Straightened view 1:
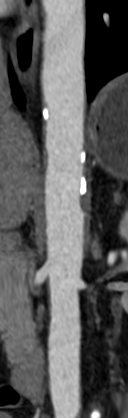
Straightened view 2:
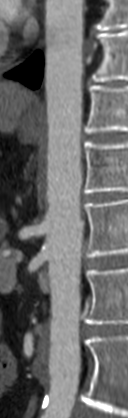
Straightened (curved planar) CT angiography reformats of the aorta in two planes at right angles.
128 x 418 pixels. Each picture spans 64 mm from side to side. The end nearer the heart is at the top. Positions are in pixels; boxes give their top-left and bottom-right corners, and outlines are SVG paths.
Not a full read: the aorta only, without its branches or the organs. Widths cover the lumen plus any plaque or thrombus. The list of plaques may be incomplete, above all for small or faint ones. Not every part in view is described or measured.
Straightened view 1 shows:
Aorta from the descending thoracic part to the abdominal part x1=42 y1=0 x2=86 y2=417: not aneurysmal, dissected or narrowed, up to about 20 mm wide on this picture. Wall calcification: (x=45, y=113); (x=83, y=156); (x=83, y=189).
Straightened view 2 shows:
Aorta from the descending thoracic part to the abdominal part x1=42 y1=0 x2=82 y2=417: no aneurysm, dissection or stenosis, up to about 18 mm wide on this picture. Wall calcification: (x=44, y=247).
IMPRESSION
No aneurysm, dissection or stenosis here. Atherosclerosis, with aortic wall calcification.